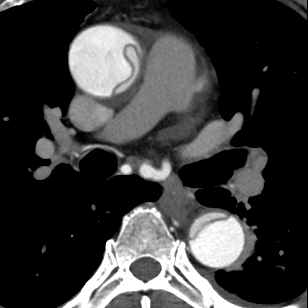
Transverse CT angiography image through the chest.
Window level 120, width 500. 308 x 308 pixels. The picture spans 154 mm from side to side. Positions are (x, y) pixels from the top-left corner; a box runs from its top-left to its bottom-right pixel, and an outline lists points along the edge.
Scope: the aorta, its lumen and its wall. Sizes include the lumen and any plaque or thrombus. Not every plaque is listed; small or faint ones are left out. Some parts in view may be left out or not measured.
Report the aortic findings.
Ascending aorta: (69, 25)-(138, 95)
- finding: dissected, with a true and a false lumen
- size: measuring 36 by 35 mm
- true lumen: (131, 53), on the left side
- false lumen: (97, 60), near 310 HU
Descending thoracic aorta: (189, 213)-(255, 268)
- finding: dissection
- size: 34 x 27 mm
- true lumen: (201, 221), along the right anterior wall, about 250 HU
- false lumen: (218, 243), near 350 HU
- non-calcified plaque or thrombus: outline (242, 223) (250, 227) (255, 234) (252, 254) (236, 267) (225, 268) (224, 265) (237, 258) (245, 243), on the left side
The ascending aorta is involved: Stanford type A.